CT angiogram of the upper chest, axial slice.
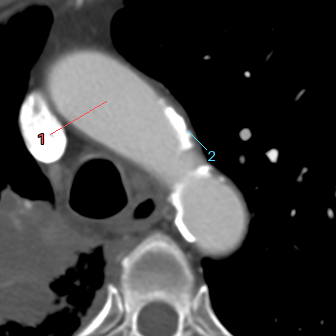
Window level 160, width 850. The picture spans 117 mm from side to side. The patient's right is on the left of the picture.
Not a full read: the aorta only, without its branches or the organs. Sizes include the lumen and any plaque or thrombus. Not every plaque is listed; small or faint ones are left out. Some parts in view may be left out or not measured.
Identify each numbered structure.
1. Contrast-filled lumen of the aortic arch.
2. Wall calcification in the aortic arch.
No aneurysm, dissection or stenosis here. Atherosclerosis, with aortic wall calcification.